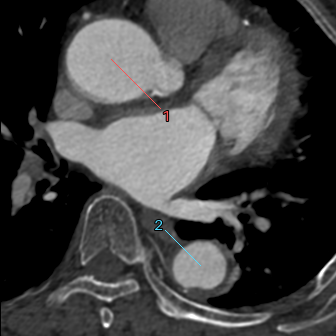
Axial CT angiogram image of the chest.
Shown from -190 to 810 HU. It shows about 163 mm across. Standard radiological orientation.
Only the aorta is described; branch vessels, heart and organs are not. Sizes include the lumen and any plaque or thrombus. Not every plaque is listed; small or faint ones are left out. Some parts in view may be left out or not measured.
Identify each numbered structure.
1. Lumen of the proximal ascending aorta.
2. Lumen of the descending thoracic aorta.
Borderline calibre of the proximal ascending aorta.